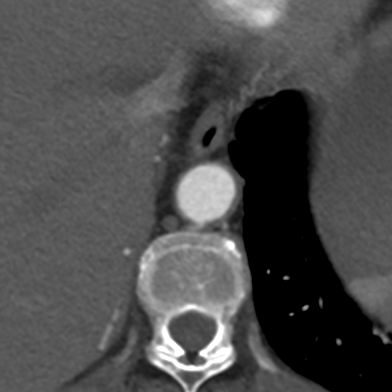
CT angiogram of the aorta, axial slice.
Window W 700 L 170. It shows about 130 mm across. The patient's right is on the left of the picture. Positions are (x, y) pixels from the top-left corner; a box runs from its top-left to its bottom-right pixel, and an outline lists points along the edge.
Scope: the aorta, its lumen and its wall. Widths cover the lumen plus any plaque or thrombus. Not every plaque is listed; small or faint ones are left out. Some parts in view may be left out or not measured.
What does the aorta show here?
Aorta (180, 166)-(233, 221): no aneurysm, dissection or stenosis, measuring 20 by 17 mm. Contrast-filled lumen: near 370 HU.